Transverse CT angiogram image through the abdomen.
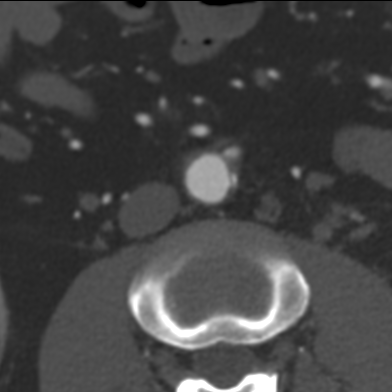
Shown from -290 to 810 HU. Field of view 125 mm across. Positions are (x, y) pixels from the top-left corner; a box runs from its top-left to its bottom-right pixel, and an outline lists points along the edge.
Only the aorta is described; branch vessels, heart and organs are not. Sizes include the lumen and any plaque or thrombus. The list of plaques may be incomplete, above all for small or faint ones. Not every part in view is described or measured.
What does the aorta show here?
Abdominal aorta outline (203, 154) (229, 156) (242, 169) (240, 186) (219, 201) (197, 199) (186, 185) (186, 169): not aneurysmal, dissected or narrowed, measuring 19 by 15 mm. Patent lumen: (207, 178), near 420 HU. Non-calcified plaque or thrombus: (232, 163), on the left anterior side, about 70 HU.